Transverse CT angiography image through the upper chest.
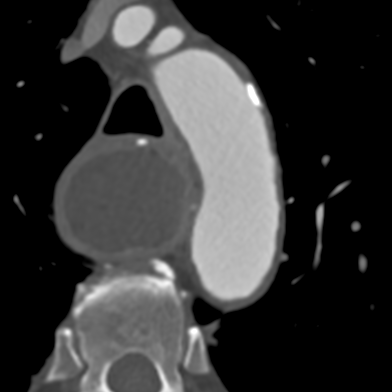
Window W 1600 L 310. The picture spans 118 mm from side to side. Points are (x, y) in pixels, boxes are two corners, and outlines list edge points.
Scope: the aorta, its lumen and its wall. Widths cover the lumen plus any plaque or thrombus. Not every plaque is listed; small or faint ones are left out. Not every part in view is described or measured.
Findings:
Aortic arch outline (157, 42) (180, 42) (186, 48) (216, 53) (241, 79) (251, 79) (260, 95) (269, 147) (276, 158) (278, 229) (271, 267) (246, 298) (215, 298) (201, 284) (190, 257) (192, 224) (204, 182) (153, 80) (153, 46): single lumen, without aneurysm or stenosis, seen along its length, about 26 mm in width. Contrast-filled lumen: near 650 HU. Wall calcification: (252, 94).
Impression:
No aneurysm, dissection or stenosis here. Atherosclerosis, with aortic wall calcification.